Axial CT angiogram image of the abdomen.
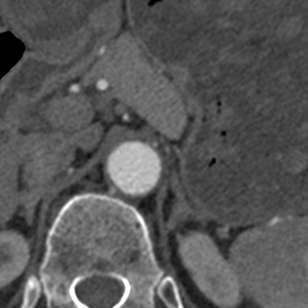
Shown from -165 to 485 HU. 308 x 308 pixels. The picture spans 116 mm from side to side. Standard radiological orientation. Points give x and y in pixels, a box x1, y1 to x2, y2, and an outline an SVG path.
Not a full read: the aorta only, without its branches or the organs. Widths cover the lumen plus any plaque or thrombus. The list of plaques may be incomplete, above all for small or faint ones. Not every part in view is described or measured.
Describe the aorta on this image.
Abdominal aorta: outline M125 143H139L157 157L156 181L141 192L123 190L109 171L110 156Z
- finding: not aneurysmal, dissected or narrowed
- size: 19 x 18 mm